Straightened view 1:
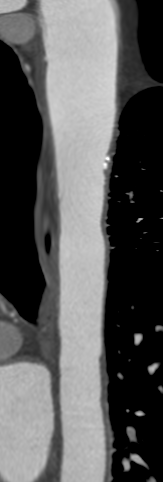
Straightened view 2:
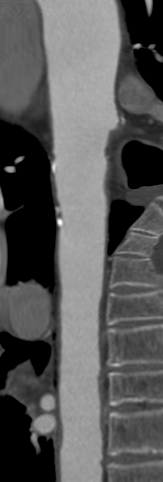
CT angiogram: the aorta straightened along its center line, two perpendicular views.
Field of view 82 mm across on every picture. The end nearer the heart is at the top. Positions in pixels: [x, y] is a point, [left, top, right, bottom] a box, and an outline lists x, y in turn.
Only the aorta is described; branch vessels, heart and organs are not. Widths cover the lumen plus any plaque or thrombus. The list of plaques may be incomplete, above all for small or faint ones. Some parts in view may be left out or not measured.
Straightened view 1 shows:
Aorta from the ascending part to the descending thoracic part [39, 0, 118, 481]: slightly wide in the ascending part (borderline), with no dissection or stenosis, greatest width here about 37 mm. Non-calcified plaque or thrombus: outline [104, 209, 106, 211, 105, 231, 102, 230, 101, 225, 101, 215]; [107, 172]. Calcified plaque: [107, 158].
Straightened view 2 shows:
Aorta from the ascending part to the descending thoracic part [39, 0, 125, 481]: borderline calibre in the ascending part; not dissected or narrowed, greatest width here about 38 mm. Non-calcified plaque or thrombus: [102, 338]; [109, 172]. Calcified plaque: [54, 166]; [60, 222].
Conclusion:
Borderline calibre of the ascending aorta. Calcified and non-calcified wall material.